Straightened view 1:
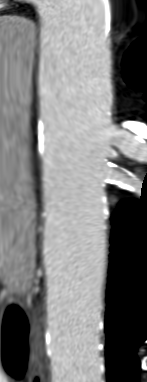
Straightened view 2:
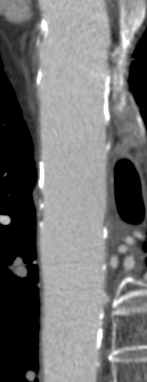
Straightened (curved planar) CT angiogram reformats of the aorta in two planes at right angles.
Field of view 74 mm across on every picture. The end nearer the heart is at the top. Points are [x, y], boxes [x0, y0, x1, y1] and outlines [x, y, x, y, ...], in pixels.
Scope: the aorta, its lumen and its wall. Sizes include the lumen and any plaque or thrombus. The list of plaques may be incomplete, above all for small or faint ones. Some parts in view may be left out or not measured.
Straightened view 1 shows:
Aorta from the ascending part to the descending thoracic part [28, 0, 116, 381]: slightly wide in the ascending part (borderline), with no dissection or stenosis, greatest width here about 38 mm. Non-calcified wall material: [48, 371]. Wall calcification: [40, 138]; [48, 338]; [100, 346]; [101, 325]; [106, 212]; [107, 29].
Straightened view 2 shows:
Aorta from the ascending part to the descending thoracic part [35, 0, 111, 381]: slightly wide in the ascending part (borderline), with no dissection or stenosis, up to about 35 mm wide on this picture. Non-calcified wall material: [99, 375]. Wall calcification: [41, 182]; [99, 336]; [106, 110].
Conclusion:
Borderline calibre of the ascending aorta. Atherosclerosis, with calcified and non-calcified wall material.